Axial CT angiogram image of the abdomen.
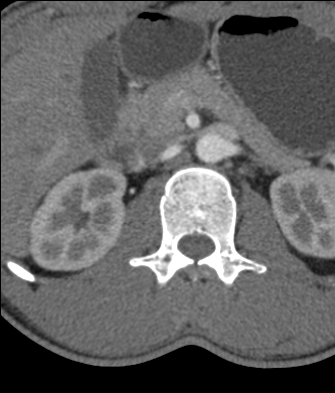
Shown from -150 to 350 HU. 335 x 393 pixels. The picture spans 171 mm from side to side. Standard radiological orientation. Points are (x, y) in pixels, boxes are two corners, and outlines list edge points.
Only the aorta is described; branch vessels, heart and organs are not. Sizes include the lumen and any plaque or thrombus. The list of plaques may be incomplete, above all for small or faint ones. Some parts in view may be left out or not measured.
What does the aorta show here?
[{"segment": "abdominal aorta", "location": "(197, 130)-(233, 161)", "finding": "unremarkable", "size": "measuring 20 by 16 mm"}]